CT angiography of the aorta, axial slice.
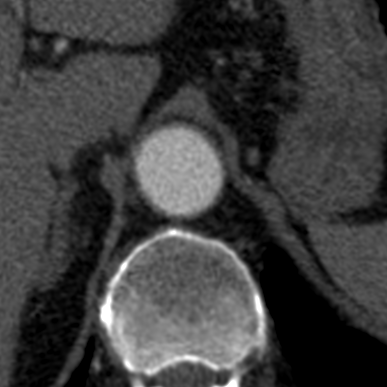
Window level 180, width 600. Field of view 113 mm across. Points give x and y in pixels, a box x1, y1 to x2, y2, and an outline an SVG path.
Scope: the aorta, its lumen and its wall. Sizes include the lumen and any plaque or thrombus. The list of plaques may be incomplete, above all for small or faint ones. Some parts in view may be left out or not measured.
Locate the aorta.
x1=137 y1=130 x2=219 y2=212.
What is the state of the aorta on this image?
Not aneurysmal, dissected or narrowed.
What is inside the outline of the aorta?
Contrast-filled lumen: near 260 HU.
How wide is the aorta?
25 x 23 mm.